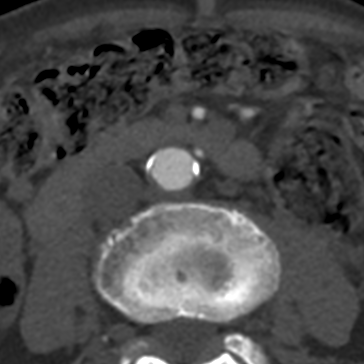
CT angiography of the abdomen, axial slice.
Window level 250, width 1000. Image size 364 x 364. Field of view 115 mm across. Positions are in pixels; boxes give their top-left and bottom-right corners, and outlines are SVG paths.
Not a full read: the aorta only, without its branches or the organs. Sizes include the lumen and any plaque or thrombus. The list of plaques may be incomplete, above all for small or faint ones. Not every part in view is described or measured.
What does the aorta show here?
Abdominal aorta: x1=147 y1=151 x2=201 y2=188
- finding: no aneurysm, dissection or stenosis
- size: short axis about 12 mm (oblique cut)
- contrast-filled lumen: outline M160 151H184L192 159L190 179L183 186L164 188L151 173L155 155Z
- wall calcification: (x=149, y=163), on the right side; (x=196, y=169), along the left wall